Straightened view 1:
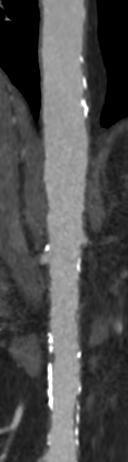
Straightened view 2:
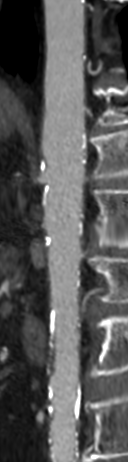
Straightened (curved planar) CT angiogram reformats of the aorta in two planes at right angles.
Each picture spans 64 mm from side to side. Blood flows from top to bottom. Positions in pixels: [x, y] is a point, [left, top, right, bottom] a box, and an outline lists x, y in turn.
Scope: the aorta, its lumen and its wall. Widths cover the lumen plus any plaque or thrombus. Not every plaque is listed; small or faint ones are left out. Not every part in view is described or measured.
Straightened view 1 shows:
Aorta from the descending thoracic part to the abdominal part [41, 0, 88, 461]: no aneurysm, dissection or stenosis, up to about 22 mm wide on this picture. Non-calcified wall material: [52, 359], about 70 HU. Wall calcification: [49, 442]; [50, 340]; [50, 401]; [76, 432]; [78, 267]; [83, 103].
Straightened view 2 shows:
Aorta from the descending thoracic part to the abdominal part [38, 0, 87, 461]: single lumen, without aneurysm or stenosis, up to about 22 mm wide on this picture. Wall calcification: [46, 188]; [52, 316]; [76, 410].
Summary:
No aneurysm, dissection or stenosis here. Atherosclerosis, with calcified and non-calcified wall material.